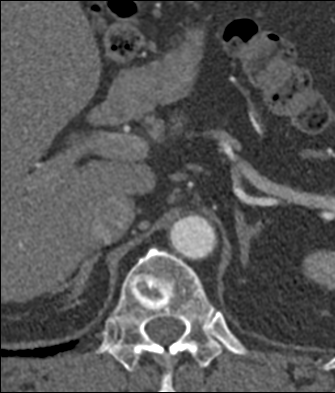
Axial CT angiography image of the aorta.
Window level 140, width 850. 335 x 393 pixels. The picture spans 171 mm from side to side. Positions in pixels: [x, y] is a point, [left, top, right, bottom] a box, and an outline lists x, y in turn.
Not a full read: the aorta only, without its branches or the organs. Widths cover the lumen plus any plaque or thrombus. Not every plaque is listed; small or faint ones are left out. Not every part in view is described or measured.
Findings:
Aorta outline [189, 216, 200, 217, 213, 230, 213, 245, 201, 257, 186, 256, 173, 244, 174, 224]: single lumen, without aneurysm or stenosis, about 22 mm across.
Conclusion:
No aneurysm, dissection or stenosis here.